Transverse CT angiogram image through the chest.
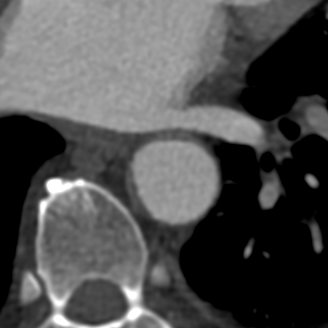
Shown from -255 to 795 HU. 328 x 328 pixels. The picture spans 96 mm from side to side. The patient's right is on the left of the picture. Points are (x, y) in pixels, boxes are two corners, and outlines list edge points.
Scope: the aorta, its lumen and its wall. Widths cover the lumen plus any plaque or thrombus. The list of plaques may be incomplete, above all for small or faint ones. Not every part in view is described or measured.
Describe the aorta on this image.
[{"segment": "descending aorta", "location": "(125, 138)-(216, 222)", "finding": "not aneurysmal, dissected or narrowed", "size": "about 26 mm across", "non-calcified wall material": "(131, 186), on the right side"}]